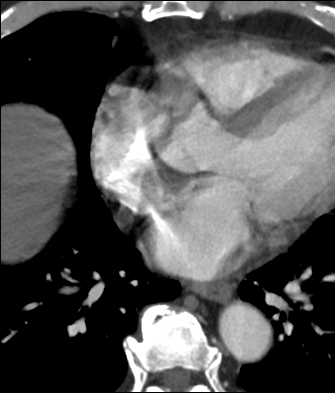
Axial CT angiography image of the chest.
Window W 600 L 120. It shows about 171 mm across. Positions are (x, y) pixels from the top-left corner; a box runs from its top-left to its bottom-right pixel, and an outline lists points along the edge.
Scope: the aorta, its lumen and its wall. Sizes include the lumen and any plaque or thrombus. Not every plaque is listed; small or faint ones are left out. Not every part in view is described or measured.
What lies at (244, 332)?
Contrast-filled lumen of the descending thoracic aorta.
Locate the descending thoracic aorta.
(220, 304)-(269, 359).
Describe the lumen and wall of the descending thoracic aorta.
Contrast-filled lumen: near 250 HU.
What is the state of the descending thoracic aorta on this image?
Not aneurysmal, dissected or narrowed.
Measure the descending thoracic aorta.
Short axis about 24 mm (oblique cut).